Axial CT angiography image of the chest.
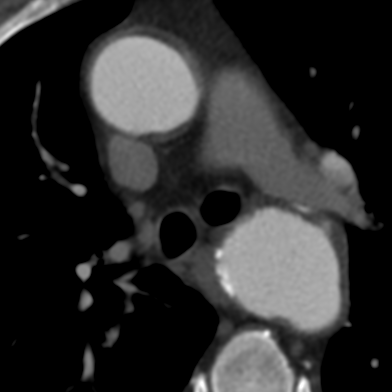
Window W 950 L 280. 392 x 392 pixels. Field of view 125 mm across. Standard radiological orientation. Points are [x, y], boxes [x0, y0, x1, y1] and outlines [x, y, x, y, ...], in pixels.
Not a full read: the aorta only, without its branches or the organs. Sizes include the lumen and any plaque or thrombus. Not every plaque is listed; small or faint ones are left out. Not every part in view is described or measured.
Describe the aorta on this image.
[{"segment": "ascending aorta", "location": "[93, 37, 194, 131]", "finding": "not aneurysmal, dissected or narrowed", "size": "about 32 mm across", "contrast-filled lumen": "near 430 HU"},
{"segment": "descending thoracic aorta", "location": "[214, 205, 339, 328]", "finding": "aneurysm", "size": "about 36 mm wide, cut at a slant", "contrast-filled lumen": "near 420 HU", "wall calcification": "[219, 254], along the right wall; [228, 287], on the right side"}]